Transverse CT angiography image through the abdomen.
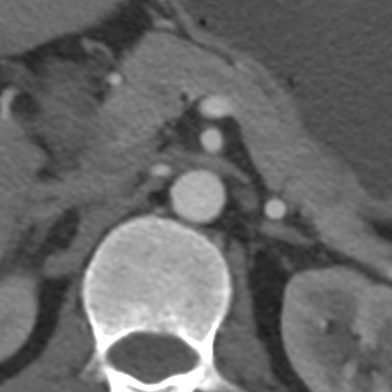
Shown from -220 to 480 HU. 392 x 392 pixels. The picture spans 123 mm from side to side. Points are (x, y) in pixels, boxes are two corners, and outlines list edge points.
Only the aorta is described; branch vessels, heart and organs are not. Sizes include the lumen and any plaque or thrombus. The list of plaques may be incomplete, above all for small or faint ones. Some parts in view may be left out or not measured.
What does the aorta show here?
Abdominal aorta: (174, 171)-(220, 219)
- finding: normal
- size: measuring 16 by 15 mm